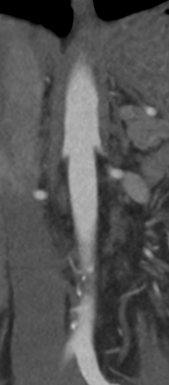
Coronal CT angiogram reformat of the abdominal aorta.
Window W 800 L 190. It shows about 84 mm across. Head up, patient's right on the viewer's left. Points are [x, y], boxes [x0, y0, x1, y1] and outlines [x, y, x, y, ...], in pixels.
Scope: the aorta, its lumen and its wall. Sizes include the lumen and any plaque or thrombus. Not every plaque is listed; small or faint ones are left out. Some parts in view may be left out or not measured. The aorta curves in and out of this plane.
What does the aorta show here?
Aorta from the diaphragm to the abdominal part: [63, 65, 100, 271]
- finding: unremarkable
- size: greatest width here about 17 mm
Abdominal aorta: [67, 296, 94, 358]
- finding: single lumen, without aneurysm or stenosis
- size: only partly in this plane
- calcified plaque: [73, 326]